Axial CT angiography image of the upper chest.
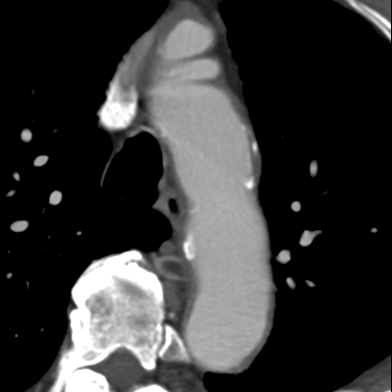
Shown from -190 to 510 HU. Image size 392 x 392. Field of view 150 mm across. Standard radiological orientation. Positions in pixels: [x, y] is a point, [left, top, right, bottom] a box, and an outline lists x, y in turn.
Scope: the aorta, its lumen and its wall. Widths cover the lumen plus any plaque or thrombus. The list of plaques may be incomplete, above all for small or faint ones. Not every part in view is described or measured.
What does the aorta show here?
[{"segment": "aortic arch", "location": "outline [191, 62, 214, 65, 214, 73, 200, 83, 228, 100, 256, 142, 249, 169, 267, 280, 265, 323, 254, 346, 224, 369, 201, 362, 187, 344, 199, 295, 198, 267, 184, 253, 192, 202, 173, 146, 157, 134, 155, 123, 154, 88, 177, 63]", "finding": "no aneurysm, dissection or stenosis", "size": "seen along its length, about 28 mm in width", "calcified plaque": "[186, 245]; [249, 185]; [254, 146]"}]